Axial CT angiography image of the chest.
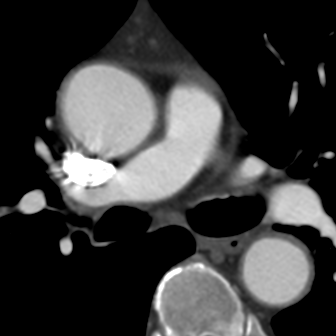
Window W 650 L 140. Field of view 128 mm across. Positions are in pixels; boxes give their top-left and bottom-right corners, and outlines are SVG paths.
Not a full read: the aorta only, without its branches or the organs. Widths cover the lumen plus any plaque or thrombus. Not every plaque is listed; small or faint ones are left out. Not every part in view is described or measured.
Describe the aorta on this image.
Proximal ascending aorta x1=62 y1=65 x2=155 y2=157: borderline in width, below aneurysm size; no dissection or stenosis, measuring 37 by 32 mm. Lumen: about 290 HU.
Descending aorta x1=244 y1=233 x2=313 y2=304: not aneurysmal, dissected or narrowed, measuring 28 by 27 mm. Non-calcified plaque or thrombus: outline M270 233H287L308 247L313 259V281L308 289L304 287L309 279V263L303 250L287 239L270 237Z, on the left anterior side, near 50 HU.